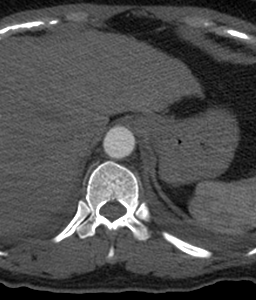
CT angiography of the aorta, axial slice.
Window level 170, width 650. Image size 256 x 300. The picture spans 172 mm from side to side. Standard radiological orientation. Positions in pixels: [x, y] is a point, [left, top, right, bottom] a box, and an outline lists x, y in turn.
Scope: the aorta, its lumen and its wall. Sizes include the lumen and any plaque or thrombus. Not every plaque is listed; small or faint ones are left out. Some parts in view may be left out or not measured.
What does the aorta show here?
Aorta [104, 127, 134, 157]: single lumen, without aneurysm or stenosis, measuring 21 by 20 mm.